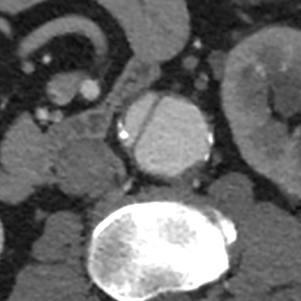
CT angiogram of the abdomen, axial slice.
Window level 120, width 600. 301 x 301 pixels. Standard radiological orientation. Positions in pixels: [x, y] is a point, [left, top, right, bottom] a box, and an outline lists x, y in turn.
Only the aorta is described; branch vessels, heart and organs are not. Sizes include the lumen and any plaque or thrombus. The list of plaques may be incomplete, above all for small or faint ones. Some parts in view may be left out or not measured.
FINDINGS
Abdominal aorta [120, 94, 213, 176]: dissected, with a true and a false lumen. True lumen: outline [148, 94, 155, 94, 157, 100, 137, 118, 135, 130, 131, 131, 126, 119, 129, 106], on the right anterior side, near 220 HU. False lumen: outline [165, 96, 190, 101, 190, 106, 198, 109, 204, 117, 207, 130, 202, 159, 178, 176, 146, 171, 136, 162, 134, 155, 138, 118], near 230 HU. Calcified plaque: [124, 134], on the right side; [210, 139], on the left side.
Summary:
Dissection of the abdominal aorta. Calcified plaque.